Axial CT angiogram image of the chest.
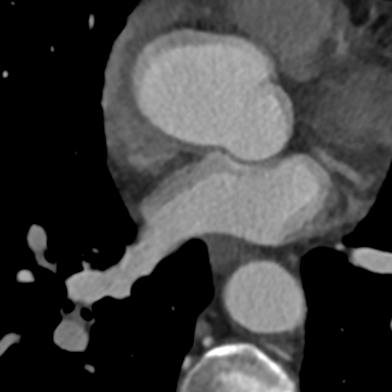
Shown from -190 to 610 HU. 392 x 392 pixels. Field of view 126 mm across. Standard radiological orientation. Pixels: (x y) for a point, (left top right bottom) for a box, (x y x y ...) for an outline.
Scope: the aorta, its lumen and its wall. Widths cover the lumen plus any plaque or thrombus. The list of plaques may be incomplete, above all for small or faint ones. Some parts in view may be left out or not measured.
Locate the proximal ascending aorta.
(156 58).
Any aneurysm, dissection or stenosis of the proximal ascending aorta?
No dissection or stenosis seen.
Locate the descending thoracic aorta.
(229 262 301 330).
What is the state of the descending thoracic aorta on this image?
Single lumen, without aneurysm or stenosis.
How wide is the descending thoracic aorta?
25 x 22 mm.
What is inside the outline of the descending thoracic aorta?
Patent lumen: about 290 HU.